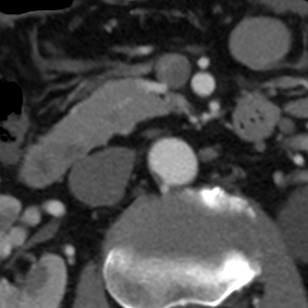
CT angiogram of the abdomen, axial slice.
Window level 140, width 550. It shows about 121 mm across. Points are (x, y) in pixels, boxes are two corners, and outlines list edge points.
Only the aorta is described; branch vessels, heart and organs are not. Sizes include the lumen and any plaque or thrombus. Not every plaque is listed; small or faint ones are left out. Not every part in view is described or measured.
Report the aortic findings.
Abdominal aorta (148, 138)-(195, 190): not aneurysmal, dissected or narrowed, 21 x 18 mm. Lumen: near 250 HU.